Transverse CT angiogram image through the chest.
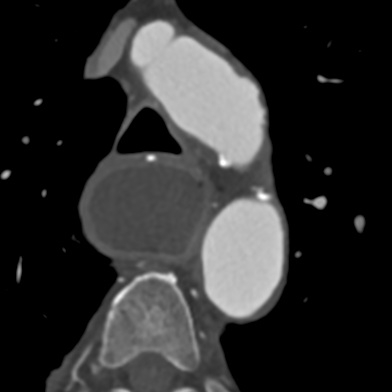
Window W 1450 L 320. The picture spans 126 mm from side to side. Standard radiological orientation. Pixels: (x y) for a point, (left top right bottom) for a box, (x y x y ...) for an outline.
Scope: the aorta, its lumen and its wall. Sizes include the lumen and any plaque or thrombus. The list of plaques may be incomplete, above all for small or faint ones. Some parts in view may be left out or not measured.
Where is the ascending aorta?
Outline (158 26 185 26 209 38 225 49 239 70 256 84 264 109 262 145 245 168 222 168 215 151 183 131 147 89 130 60 130 47 139 30).
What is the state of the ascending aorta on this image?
Single lumen, without aneurysm or stenosis.
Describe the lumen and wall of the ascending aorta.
Lumen: about 650 HU. Non-calcified plaque or thrombus: outline (177 26 185 26 209 38 225 49 235 64 231 65 191 35 177 34), near 50 HU. Calcified plaque: (223 162).
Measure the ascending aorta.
Seen along its length, about 27 mm in width.
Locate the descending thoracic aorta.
Outline (253 186 262 186 273 197 279 211 283 228 283 270 271 296 251 316 233 318 205 292 201 244 215 212 245 196).
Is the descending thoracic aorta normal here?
Not aneurysmal, dissected or narrowed.
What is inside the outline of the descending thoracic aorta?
Lumen: about 660 HU. Calcified plaque: (262 196), along the anterior wall.
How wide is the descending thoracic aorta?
Short axis about 27 mm (oblique cut).